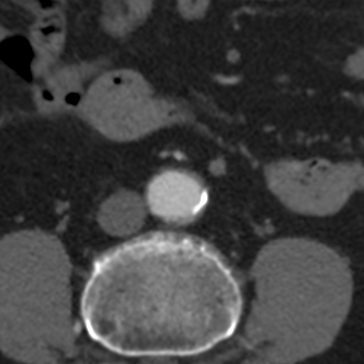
Transverse CT angiography image through the abdomen.
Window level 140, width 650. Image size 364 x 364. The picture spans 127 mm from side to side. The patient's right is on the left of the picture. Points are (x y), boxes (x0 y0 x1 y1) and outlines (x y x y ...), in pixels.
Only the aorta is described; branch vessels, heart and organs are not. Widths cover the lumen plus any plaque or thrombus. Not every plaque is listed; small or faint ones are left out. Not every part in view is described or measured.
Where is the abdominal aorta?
(146 169 207 220).
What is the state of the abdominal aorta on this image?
Single lumen, without aneurysm or stenosis.
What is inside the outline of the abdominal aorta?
Contrast-filled lumen: (173 195). Calcified plaque: (204 198), along the left wall.
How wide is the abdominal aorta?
22 x 18 mm.